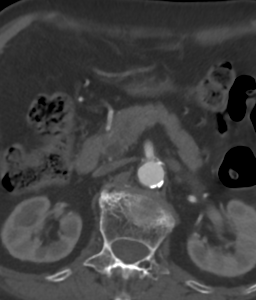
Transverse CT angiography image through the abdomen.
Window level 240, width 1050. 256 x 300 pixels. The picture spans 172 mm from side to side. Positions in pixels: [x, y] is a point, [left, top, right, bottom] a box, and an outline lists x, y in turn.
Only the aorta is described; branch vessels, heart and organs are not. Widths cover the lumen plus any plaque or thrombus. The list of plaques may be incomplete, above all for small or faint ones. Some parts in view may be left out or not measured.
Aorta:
Abdominal aorta [136, 157, 166, 190]: not aneurysmal, dissected or narrowed, diameter about 22 mm.
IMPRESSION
No aneurysm, dissection or stenosis here.